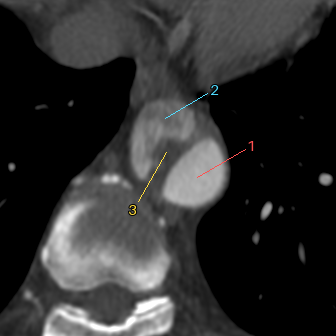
CT angiogram of the chest, axial slice.
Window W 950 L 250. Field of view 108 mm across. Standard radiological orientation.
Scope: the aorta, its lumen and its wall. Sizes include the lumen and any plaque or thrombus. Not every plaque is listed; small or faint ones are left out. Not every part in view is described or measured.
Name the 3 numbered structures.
1. True lumen of the descending aorta.
2. False lumen of the descending aorta.
3. Non-calcified wall material in the descending aorta.
Dissection of the descending aorta.